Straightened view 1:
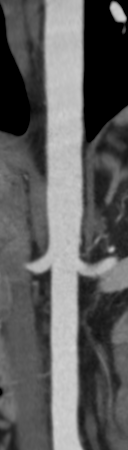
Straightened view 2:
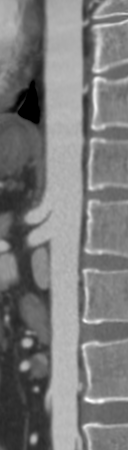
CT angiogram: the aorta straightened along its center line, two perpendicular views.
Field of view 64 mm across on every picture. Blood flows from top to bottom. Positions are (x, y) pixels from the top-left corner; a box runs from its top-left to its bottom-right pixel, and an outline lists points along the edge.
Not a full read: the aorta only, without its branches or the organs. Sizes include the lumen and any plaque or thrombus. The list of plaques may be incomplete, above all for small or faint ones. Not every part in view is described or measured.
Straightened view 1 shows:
Aorta from the descending thoracic part to the abdominal part outline (45, 0) (82, 0) (82, 134) (79, 151) (82, 213) (77, 250) (82, 268) (76, 276) (75, 340) (75, 429) (80, 449) (55, 449) (54, 443) (53, 275) (44, 261) (50, 246) (46, 206) (49, 172): unremarkable, greatest width here about 18 mm.
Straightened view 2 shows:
Aorta from the descending thoracic part to the abdominal part outline (46, 0) (81, 0) (82, 201) (77, 253) (79, 333) (75, 353) (76, 431) (73, 449) (54, 448) (51, 244) (40, 230) (48, 217) (36, 218) (33, 214) (42, 202) (47, 183): unremarkable, greatest width here about 20 mm.
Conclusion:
Normal aorta here.